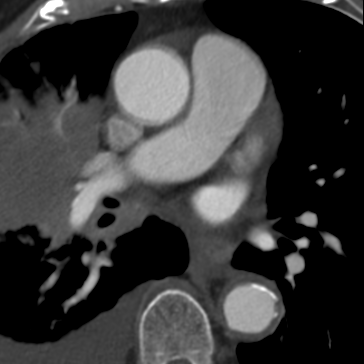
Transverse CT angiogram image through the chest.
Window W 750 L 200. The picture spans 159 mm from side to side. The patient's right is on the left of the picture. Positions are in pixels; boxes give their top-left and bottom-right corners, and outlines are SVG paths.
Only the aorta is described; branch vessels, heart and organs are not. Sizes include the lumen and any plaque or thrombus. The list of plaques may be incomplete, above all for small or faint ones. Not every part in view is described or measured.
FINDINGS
Ascending aorta x1=116 y1=48 x2=188 y2=122: no aneurysm, dissection or stenosis, diameter about 32 mm. Patent lumen: near 360 HU.
Descending aorta x1=217 y1=277 x2=279 y2=338: no aneurysm, dissection or stenosis, about 27 mm across. Patent lumen: outline M249 285L273 298L275 314L260 331H240L231 328L226 318L225 303L228 295L237 287Z, about 310 HU. Non-calcified plaque or thrombus: outline M241 277L259 278L267 284L263 286L256 282H246L227 295L224 303L227 320L225 328L217 314V301L222 290L231 281Z, on the right anterior side; outline M271 319H275L274 325L259 337L241 338L228 331L234 329L240 332H260Z, on the posterior side. Wall calcification: (x=262, y=288), on the left anterior side.
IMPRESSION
No aneurysm, dissection or stenosis here. Atherosclerosis, with calcified and non-calcified wall material.